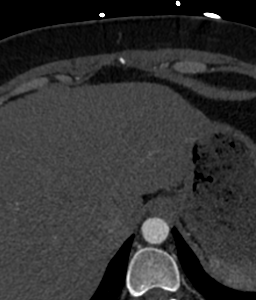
Transverse CT angiography image through the aorta.
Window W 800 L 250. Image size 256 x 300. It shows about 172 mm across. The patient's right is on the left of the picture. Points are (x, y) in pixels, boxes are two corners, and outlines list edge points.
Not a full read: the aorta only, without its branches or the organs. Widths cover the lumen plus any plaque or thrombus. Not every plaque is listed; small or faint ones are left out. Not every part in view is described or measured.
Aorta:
Aorta outline (149, 218) (159, 218) (168, 226) (167, 235) (159, 243) (151, 243) (143, 235) (143, 223): unremarkable, about 18 mm across. Lumen: about 360 HU.
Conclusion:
Normal aorta here.